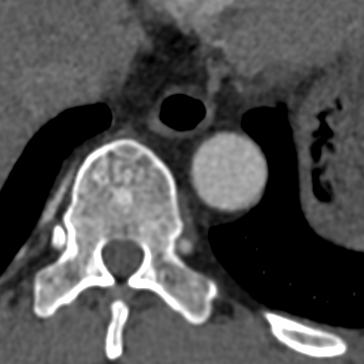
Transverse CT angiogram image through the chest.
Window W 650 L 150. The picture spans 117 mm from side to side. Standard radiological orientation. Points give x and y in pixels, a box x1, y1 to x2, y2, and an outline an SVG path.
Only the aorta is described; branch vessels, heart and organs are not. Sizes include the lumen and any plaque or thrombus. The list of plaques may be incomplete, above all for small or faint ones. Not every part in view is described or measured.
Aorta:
Descending thoracic aorta x1=193 y1=136 x2=263 y2=208: not aneurysmal, dissected or narrowed, about 23 mm across.
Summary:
No aneurysm, dissection or stenosis here.